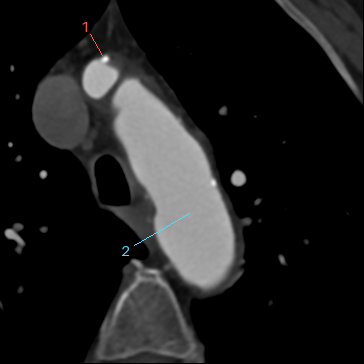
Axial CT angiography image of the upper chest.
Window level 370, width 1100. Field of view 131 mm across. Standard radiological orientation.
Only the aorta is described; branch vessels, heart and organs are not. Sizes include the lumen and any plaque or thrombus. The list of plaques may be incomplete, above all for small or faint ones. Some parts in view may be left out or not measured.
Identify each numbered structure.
1. Calcified plaque in the aortic arch.
2. Patent lumen of the aortic arch.
No aneurysm, dissection or stenosis here. Atherosclerosis, with aortic wall calcification.